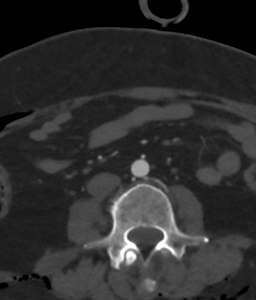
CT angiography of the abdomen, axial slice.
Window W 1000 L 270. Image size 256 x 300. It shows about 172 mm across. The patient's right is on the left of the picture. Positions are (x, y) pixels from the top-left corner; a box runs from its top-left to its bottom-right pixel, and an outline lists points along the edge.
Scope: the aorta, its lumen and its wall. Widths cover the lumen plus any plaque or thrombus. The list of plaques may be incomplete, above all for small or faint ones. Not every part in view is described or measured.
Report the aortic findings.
Abdominal aorta (132, 160)-(148, 176): unremarkable, measuring 12 by 11 mm. Lumen: about 400 HU.